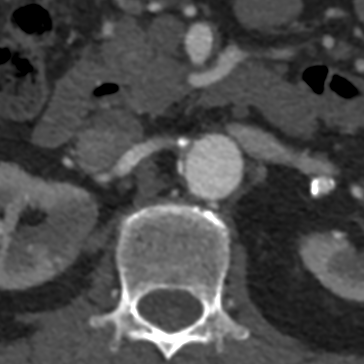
Axial CT angiography image of the abdomen.
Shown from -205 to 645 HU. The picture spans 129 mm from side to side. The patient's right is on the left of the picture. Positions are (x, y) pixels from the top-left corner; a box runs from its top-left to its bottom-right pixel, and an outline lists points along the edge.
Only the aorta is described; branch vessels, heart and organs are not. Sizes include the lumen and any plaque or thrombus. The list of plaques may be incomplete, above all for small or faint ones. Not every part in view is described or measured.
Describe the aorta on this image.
Abdominal aorta: (177, 134)-(242, 195)
- finding: not aneurysmal, dissected or narrowed
- size: measuring 24 by 22 mm
- patent lumen: about 350 HU